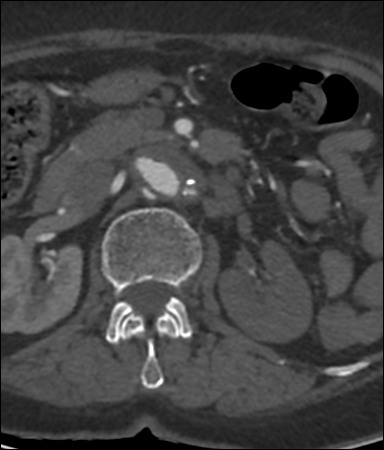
CT angiogram of the abdomen, axial slice.
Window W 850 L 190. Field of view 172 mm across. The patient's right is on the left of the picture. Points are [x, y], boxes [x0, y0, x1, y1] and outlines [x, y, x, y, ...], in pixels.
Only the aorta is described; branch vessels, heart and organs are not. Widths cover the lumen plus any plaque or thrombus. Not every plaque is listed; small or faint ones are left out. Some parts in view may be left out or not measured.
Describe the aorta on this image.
Abdominal aorta [131, 146, 191, 197]: dissection, with two lumens, short axis about 23 mm (oblique cut). True lumen: outline [141, 158, 163, 164, 174, 174, 177, 185, 173, 194, 156, 189, 144, 177, 144, 173, 138, 167, 138, 159]. False lumen: [175, 161], about 40 HU.